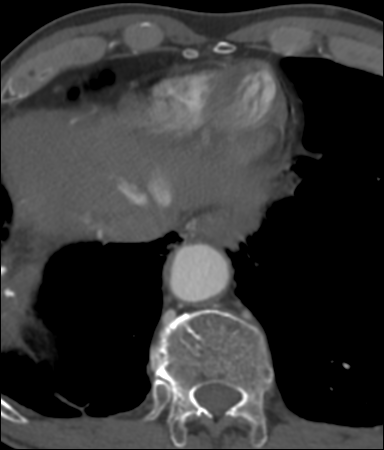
Axial CT angiography image of the aorta.
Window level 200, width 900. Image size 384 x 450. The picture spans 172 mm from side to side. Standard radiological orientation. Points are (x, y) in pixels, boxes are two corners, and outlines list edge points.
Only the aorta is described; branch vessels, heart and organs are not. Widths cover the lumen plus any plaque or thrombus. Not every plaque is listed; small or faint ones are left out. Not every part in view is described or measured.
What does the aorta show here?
[{"segment": "aorta", "location": "(165, 243)-(227, 303)", "finding": "no aneurysm, dissection or stenosis", "size": "measuring 28 by 27 mm", "lumen": "near 340 HU"}]